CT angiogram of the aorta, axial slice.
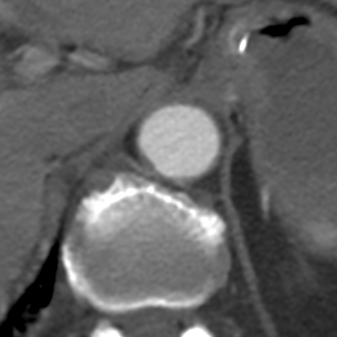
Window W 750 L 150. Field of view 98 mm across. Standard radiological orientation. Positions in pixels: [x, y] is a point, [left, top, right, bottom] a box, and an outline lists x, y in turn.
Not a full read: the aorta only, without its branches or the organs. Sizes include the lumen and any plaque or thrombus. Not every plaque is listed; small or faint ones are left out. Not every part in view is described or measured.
Aorta:
Aorta outline [164, 107, 199, 109, 213, 123, 218, 147, 201, 173, 162, 182, 138, 158, 138, 140, 145, 122]: single lumen, without aneurysm or stenosis, measuring 24 by 22 mm. Contrast-filled lumen: about 330 HU. Non-calcified wall material: outline [140, 151, 154, 163, 157, 174, 169, 178, 168, 182, 158, 180, 157, 174, 143, 165, 138, 158], on the right posterior side, near 70 HU.
Impression:
No aneurysm, dissection or stenosis here. Atherosclerosis, with non-calcified plaque or thrombus.